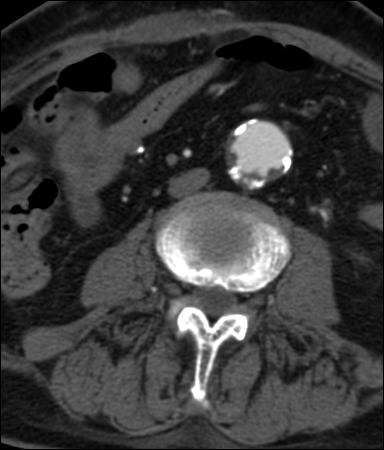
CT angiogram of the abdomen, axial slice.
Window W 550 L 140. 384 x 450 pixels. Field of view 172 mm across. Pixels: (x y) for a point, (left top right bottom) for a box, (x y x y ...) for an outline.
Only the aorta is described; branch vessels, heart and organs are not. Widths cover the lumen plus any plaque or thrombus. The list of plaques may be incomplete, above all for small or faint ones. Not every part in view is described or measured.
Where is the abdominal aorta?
(227 120 291 188).
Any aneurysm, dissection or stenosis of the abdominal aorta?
Aneurysmal dilatation.
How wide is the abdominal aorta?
30 x 29 mm.
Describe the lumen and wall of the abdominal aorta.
Contrast-filled lumen: (260 147), near 250 HU. Non-calcified plaque or thrombus: outline (227 147 236 153 236 165 228 165), on the right side; (248 176), on the posterior side; outline (269 168 279 168 279 175 266 182 264 177), on the left posterior side. Wall calcification: (234 170), on the right posterior side; (240 129), on the right anterior side; (286 161), along the left wall; (289 152), along the left wall.